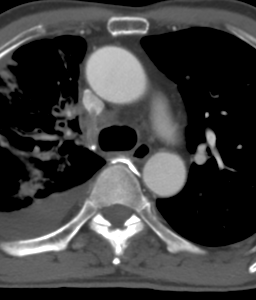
CT angiogram of the chest, axial slice.
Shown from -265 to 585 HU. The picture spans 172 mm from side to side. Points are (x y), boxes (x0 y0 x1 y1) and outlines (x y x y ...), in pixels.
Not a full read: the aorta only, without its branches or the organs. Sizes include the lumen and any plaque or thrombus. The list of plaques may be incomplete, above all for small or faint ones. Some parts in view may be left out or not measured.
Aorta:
Ascending aorta (87 47 144 102): borderline in width, below aneurysm size; no dissection or stenosis, about 35 mm wide, cut at a slant.
Descending aorta (144 153 183 194): no aneurysm, dissection or stenosis, about 27 mm across. Lumen: about 310 HU.
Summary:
Borderline calibre of the ascending aorta.